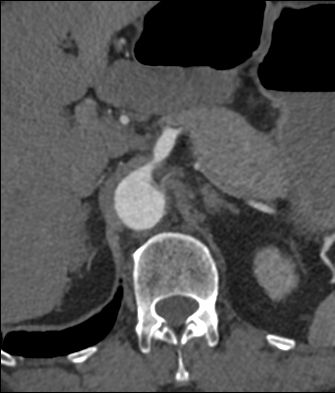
Axial CT angiography image of the aorta.
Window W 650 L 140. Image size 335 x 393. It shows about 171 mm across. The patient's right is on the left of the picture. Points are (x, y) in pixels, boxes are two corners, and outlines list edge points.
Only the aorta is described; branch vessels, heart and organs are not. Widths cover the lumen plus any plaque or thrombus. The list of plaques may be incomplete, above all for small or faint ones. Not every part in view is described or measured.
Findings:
Aorta (114, 168)-(164, 230): no aneurysm, dissection or stenosis, about 28 mm across.
Impression:
No aneurysm, dissection or stenosis here.